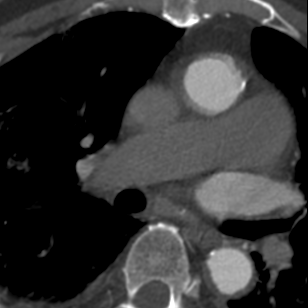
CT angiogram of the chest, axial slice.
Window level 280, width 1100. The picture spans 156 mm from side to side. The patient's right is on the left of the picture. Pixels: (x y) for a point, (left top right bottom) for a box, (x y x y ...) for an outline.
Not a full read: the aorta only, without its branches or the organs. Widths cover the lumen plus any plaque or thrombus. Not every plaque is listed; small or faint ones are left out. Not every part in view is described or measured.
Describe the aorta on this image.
Ascending aorta (173 52 246 115): borderline calibre; not dissected or narrowed, 38 x 31 mm. Patent lumen: outline (216 53 230 56 234 65 231 66 227 63 226 69 230 73 234 68 238 69 244 80 234 87 237 97 228 108 208 115 189 103 189 97 184 87 184 77 193 61). Non-calcified plaque or thrombus: (178 81), on the right side; (239 64), on the left anterior side. Calcified plaque: (242 85), on the left side.
Descending aorta (205 245 255 296): not aneurysmal, dissected or narrowed, diameter about 26 mm. Patent lumen: outline (223 247 237 248 245 253 251 266 249 281 242 289 231 294 222 293 217 288 206 263), near 470 HU. Calcified plaque: (212 253), along the right anterior wall.